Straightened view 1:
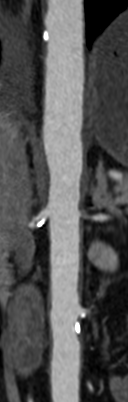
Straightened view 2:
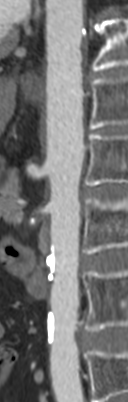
CT angiogram: the aorta straightened along its center line, two perpendicular views.
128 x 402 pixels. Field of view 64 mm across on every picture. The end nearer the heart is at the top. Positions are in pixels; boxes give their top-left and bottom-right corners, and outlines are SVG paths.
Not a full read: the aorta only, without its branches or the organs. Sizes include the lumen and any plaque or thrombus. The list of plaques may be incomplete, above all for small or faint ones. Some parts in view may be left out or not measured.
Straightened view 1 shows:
Aorta from the descending thoracic part to the abdominal part x1=43 y1=0 x2=83 y2=401: not aneurysmal, dissected or narrowed, greatest width here about 18 mm. Calcified plaque: (x=45, y=36); (x=77, y=327).
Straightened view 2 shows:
Aorta from the descending thoracic part to the abdominal part x1=45 y1=0 x2=86 y2=401: single lumen, without aneurysm or stenosis, greatest width here about 18 mm. Calcified plaque: (x=50, y=261); (x=50, y=326); (x=83, y=31).
Conclusion:
No aneurysm, dissection or stenosis here. Atherosclerosis, with calcified plaque.